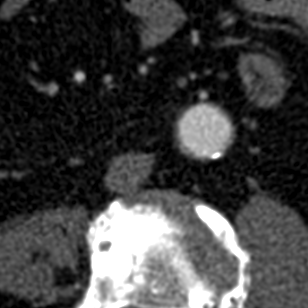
CT angiogram of the abdomen, axial slice.
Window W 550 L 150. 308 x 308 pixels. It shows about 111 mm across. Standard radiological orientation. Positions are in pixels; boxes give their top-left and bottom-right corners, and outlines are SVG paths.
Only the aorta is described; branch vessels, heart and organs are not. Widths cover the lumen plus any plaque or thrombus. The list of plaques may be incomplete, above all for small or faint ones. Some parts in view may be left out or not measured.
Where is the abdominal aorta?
x1=178 y1=105 x2=230 y2=159.
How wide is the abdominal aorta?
About 20 mm across.
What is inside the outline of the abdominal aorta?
Lumen: near 250 HU. Wall calcification: (x=216, y=155), on the posterior side.
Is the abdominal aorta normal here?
No aneurysm, dissection or stenosis.